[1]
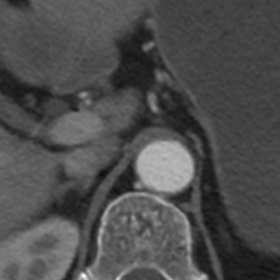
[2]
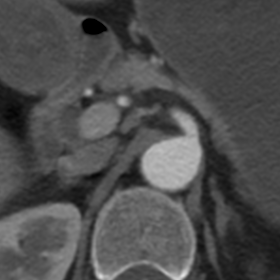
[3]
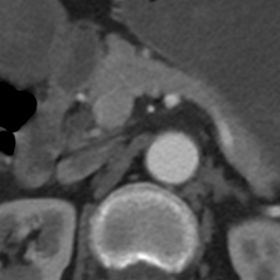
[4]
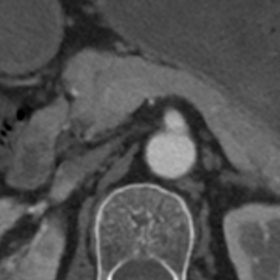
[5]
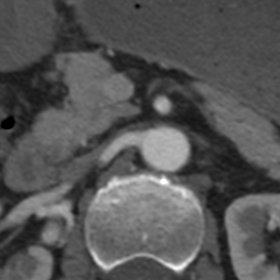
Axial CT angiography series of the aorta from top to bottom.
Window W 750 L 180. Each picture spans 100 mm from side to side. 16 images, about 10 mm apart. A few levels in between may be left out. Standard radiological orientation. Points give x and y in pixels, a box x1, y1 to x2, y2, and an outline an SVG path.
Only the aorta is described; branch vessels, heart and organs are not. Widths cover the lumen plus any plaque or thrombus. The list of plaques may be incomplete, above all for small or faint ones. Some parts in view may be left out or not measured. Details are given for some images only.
Image 4. Abdominal aorta x1=147 y1=129 x2=194 y2=177: not aneurysmal, dissected or narrowed, diameter about 17 mm.
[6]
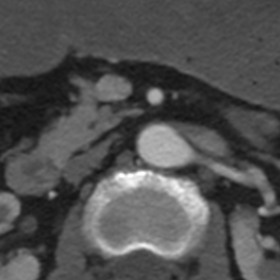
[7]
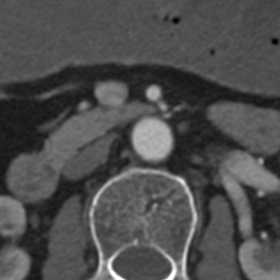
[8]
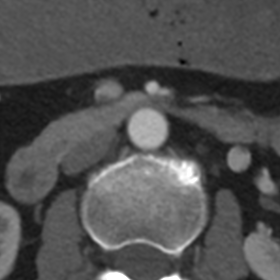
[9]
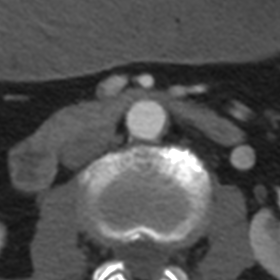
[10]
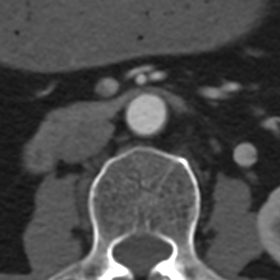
Image 7. Abdominal aorta x1=132 y1=117 x2=172 y2=160: single lumen, without aneurysm or stenosis, 16 x 14 mm.
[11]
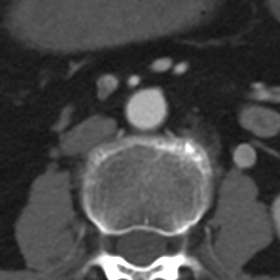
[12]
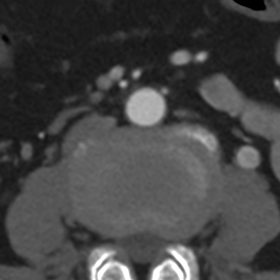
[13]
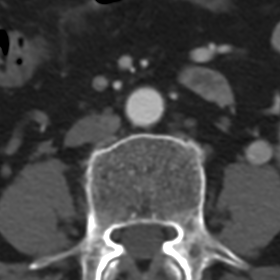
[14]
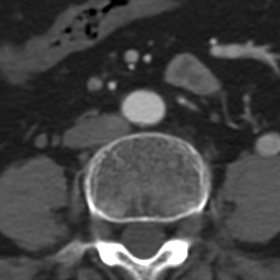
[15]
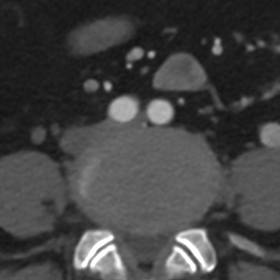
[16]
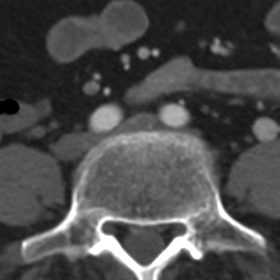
Image 12. Abdominal aorta x1=126 y1=89 x2=164 y2=126: not aneurysmal, dissected or narrowed, about 14 mm across.
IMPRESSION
No aneurysm, dissection or stenosis on these images.